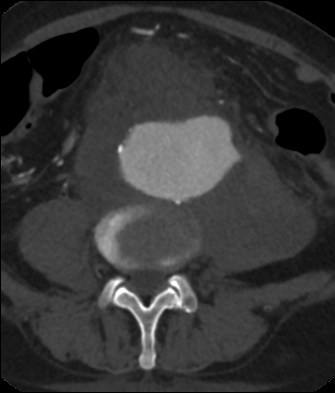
CT angiography of the abdomen, axial slice.
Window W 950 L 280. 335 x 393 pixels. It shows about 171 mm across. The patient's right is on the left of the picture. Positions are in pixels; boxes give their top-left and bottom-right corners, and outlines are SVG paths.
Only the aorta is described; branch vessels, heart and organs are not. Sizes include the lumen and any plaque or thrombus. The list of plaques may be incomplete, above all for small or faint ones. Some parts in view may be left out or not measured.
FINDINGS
Abdominal aorta x1=111 y1=93 x2=248 y2=206: aneurysmal dilatation, 72 x 58 mm. Contrast-filled lumen: (x=179, y=159), near 320 HU. Non-calcified wall material: outline M116 158L120 160L121 172L126 182L143 193L171 200L172 203L156 205L137 201L115 178Z, along the right posterior wall; (x=167, y=109), on the anterior side. Calcified plaque: (x=120, y=149), along the right wall.
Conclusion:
Aneurysm of the abdominal aorta. Calcified plaque and non-calcified plaque or thrombus.